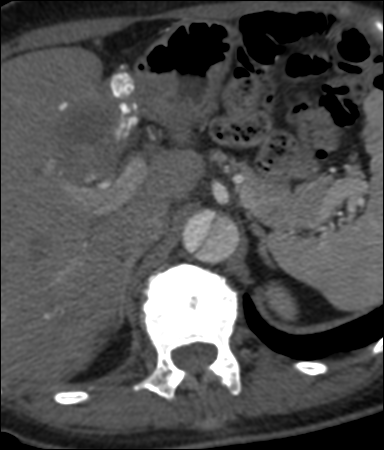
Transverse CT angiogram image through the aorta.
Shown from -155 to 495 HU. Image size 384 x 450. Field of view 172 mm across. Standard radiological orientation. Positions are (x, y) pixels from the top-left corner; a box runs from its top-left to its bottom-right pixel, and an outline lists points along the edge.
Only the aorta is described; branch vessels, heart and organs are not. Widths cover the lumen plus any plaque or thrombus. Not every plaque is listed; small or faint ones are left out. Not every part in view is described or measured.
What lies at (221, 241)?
False lumen of the aorta.
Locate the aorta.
(183, 212)-(237, 260).
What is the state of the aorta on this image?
Dissection.
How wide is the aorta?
Diameter about 23 mm.
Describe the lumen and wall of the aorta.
True lumen: (197, 230), on the right anterior side, about 270 HU. False lumen: outline (219, 219) (228, 219) (236, 228) (236, 245) (219, 260) (201, 260) (196, 254), on the left posterior side, near 200 HU.